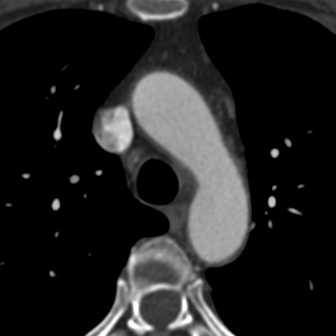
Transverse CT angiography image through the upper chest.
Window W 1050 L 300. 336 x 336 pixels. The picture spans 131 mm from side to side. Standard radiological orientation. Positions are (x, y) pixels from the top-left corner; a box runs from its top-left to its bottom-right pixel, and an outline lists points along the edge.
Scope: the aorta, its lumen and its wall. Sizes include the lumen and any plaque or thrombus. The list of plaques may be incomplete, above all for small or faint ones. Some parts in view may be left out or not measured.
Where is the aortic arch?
Outline (151, 72) (174, 73) (197, 93) (214, 116) (221, 138) (238, 166) (247, 208) (245, 236) (237, 251) (224, 262) (205, 262) (193, 250) (188, 236) (188, 211) (195, 196) (196, 180) (141, 127) (132, 111) (134, 86) (141, 77).
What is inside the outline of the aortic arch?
Patent lumen: near 450 HU.
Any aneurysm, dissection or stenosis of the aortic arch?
Unremarkable.
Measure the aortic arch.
Cut lengthwise, about 25 mm wide.